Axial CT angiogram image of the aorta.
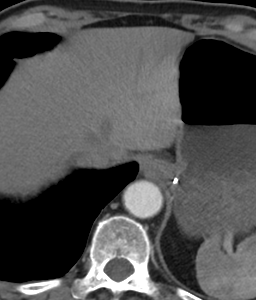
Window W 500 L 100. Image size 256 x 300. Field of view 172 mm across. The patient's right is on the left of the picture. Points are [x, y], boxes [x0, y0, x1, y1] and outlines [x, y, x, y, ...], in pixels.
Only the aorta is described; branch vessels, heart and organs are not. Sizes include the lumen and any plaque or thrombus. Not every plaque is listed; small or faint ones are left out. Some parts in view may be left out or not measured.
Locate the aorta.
Outline [140, 182, 152, 184, 161, 196, 161, 202, 158, 209, 151, 215, 135, 215, 125, 205, 125, 192, 133, 184].
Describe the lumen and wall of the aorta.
Lumen: about 230 HU.
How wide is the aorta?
About 24 mm across.
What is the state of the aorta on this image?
Not aneurysmal, dissected or narrowed.